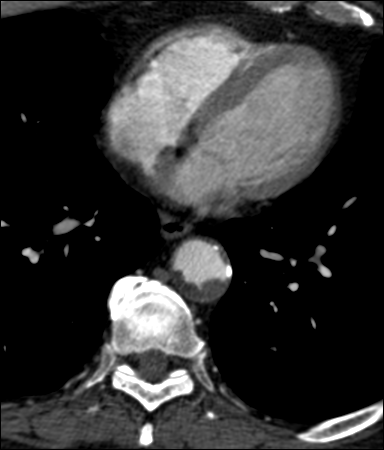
Transverse CT angiography image through the chest.
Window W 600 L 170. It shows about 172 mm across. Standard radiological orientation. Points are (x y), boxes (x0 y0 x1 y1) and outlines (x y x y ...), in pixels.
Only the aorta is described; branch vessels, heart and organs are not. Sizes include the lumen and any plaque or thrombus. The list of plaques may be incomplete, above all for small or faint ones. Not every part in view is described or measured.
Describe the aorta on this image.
Descending thoracic aorta: (174 240 231 299)
- finding: not aneurysmal, dissected or narrowed
- size: 27 x 26 mm
- contrast-filled lumen: outline (189 240 201 240 210 244 221 257 221 260 215 263 224 263 224 281 218 278 208 279 198 287 193 282 186 281 181 270 174 269 177 251), along the anterior wall, near 280 HU
- non-calcified plaque or thrombus: outline (174 270 182 272 183 279 199 289 204 282 213 279 225 282 225 286 215 296 195 299 180 290 174 278), along the posterior wall
- wall calcification: (229 271), along the left wall